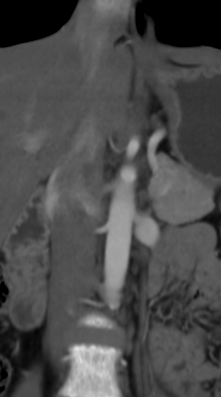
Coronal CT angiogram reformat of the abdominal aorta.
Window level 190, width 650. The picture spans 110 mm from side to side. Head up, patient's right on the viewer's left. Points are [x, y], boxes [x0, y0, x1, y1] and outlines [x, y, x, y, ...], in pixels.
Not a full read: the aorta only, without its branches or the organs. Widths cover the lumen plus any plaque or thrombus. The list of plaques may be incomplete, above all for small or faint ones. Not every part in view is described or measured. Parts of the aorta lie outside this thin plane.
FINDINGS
Abdominal aorta outline [118, 189, 126, 191, 132, 205, 133, 216, 130, 223, 126, 267, 121, 283, 117, 290, 109, 290, 105, 259, 108, 221, 111, 207, 118, 196]: not aneurysmal, dissected or narrowed, greatest width here about 12 mm.
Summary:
No aneurysm, dissection or stenosis here.